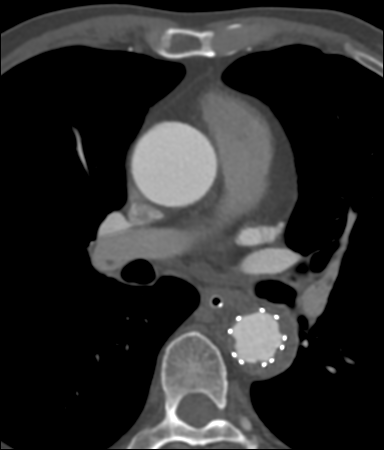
CT angiography of the chest, axial slice.
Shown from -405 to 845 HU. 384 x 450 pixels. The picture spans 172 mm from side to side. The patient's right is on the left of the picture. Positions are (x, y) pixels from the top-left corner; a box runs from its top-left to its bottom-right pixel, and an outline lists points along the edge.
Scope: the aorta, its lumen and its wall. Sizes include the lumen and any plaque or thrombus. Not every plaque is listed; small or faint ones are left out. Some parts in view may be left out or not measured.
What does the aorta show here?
Proximal ascending aorta outline (162, 122) (185, 123) (197, 129) (209, 140) (216, 154) (216, 173) (212, 185) (198, 200) (185, 206) (164, 206) (145, 198) (132, 176) (131, 160) (138, 140) (154, 125): slightly wide (borderline), with no dissection or stenosis, 39 x 38 mm. Patent lumen: about 480 HU.
Descending thoracic aorta outline (256, 305) (269, 305) (281, 309) (296, 327) (297, 346) (293, 357) (281, 369) (269, 374) (257, 374) (244, 369) (233, 358) (228, 345) (228, 335) (233, 321) (245, 309): dissected, with a true and a false lumen, diameter about 31 mm. True lumen: (257, 337). False lumen: (231, 341), on the right side; (252, 309), on the right anterior side; outline (264, 305) (281, 309) (293, 321) (297, 333) (297, 346) (293, 357) (281, 369) (269, 374) (257, 374) (244, 369) (243, 365) (260, 363) (265, 368) (267, 363) (275, 360) (276, 351) (285, 348) (284, 342) (287, 339) (287, 335) (279, 329) (278, 314) (270, 314), on the left side. Bright stent struts ring the lumen.
The ascending aorta is spared here and on the rest of the scan: Stanford type B.